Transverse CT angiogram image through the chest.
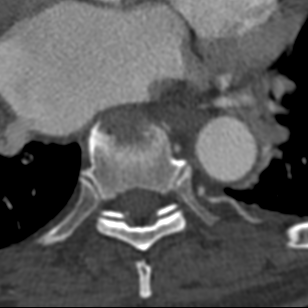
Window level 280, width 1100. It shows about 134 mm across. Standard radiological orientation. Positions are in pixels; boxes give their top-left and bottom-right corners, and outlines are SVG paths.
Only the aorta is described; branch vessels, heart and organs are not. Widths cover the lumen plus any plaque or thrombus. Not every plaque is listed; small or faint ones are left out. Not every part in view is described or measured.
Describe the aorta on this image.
[{"segment": "descending aorta", "location": "x1=198 y1=119 x2=254 y2=179", "finding": "single lumen, without aneurysm or stenosis", "size": "27 x 25 mm", "contrast-filled lumen": "about 410 HU"}]